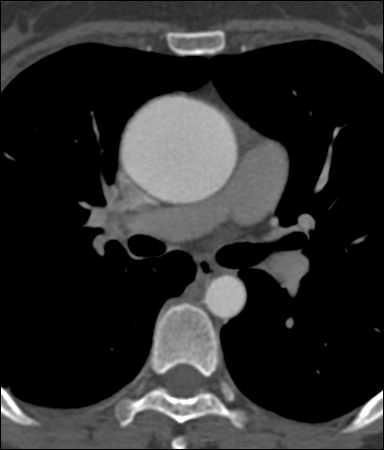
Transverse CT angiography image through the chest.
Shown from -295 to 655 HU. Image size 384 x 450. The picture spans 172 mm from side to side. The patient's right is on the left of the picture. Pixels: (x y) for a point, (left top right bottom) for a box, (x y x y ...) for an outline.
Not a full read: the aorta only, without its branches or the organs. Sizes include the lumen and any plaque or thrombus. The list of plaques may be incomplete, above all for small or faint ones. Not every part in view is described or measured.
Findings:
Ascending aorta outline (163 98 185 98 207 105 225 120 233 134 234 164 231 172 215 191 203 198 191 201 164 200 150 194 125 169 123 141 129 125 145 107): aneurysm, diameter about 49 mm.
Descending aorta outline (222 276 231 276 243 288 242 305 232 315 215 314 206 302 209 286): not aneurysmal, dissected or narrowed, diameter about 18 mm.
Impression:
Aneurysm of the ascending aorta.